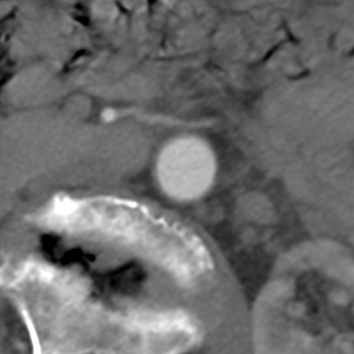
Axial CT angiography image of the abdomen.
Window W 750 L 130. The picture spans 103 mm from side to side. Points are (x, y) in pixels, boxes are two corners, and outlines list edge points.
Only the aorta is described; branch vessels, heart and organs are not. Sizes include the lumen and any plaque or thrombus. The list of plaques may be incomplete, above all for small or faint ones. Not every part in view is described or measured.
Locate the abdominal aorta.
(156, 134)-(215, 200).
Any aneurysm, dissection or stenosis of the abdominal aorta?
No aneurysm, dissection or stenosis.
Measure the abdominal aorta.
19 x 18 mm.
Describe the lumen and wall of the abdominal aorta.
Contrast-filled lumen: about 290 HU.